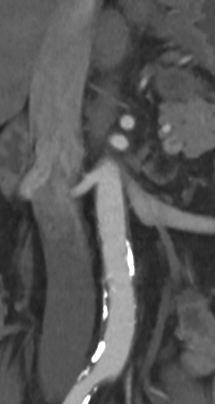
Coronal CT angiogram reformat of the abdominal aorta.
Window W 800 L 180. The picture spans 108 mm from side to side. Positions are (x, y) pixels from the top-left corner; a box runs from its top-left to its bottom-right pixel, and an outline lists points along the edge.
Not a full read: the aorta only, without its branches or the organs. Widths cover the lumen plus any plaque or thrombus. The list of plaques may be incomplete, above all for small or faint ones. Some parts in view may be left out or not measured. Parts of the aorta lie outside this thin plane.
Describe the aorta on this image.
Abdominal aorta (90, 162)-(136, 364): not aneurysmal, dissected or narrowed, up to about 16 mm wide on this picture. Calcified plaque: (95, 357); (105, 313); (130, 260).